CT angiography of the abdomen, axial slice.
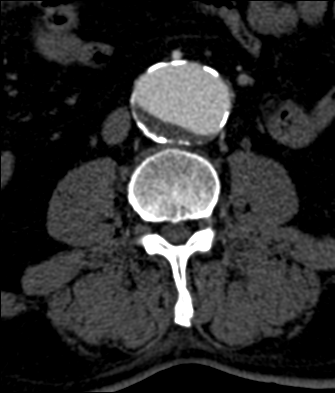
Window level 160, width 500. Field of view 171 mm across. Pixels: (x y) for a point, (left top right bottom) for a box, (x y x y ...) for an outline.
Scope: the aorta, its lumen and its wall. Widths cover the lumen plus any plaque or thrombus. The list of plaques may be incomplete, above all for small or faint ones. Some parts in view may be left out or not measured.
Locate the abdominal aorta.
Outline (172 60 185 60 213 69 230 94 230 107 220 130 195 146 176 143 158 144 147 137 138 126 138 116 130 104 135 81 155 64 168 63).
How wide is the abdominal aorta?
Short axis about 44 mm (oblique cut).
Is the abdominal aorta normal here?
Aneurysmal dilatation.
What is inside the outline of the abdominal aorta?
Lumen: (185 97). Non-calcified wall material: outline (136 104 163 122 175 124 197 135 206 135 207 138 202 143 191 146 190 142 187 139 183 140 181 135 175 139 168 138 163 132 157 135 155 130 152 131 139 120 135 110), on the right posterior side. Calcified plaque: (154 67), on the anterior side; (161 140), along the right posterior wall; (213 72), on the left anterior side; (223 122), along the left posterior wall.